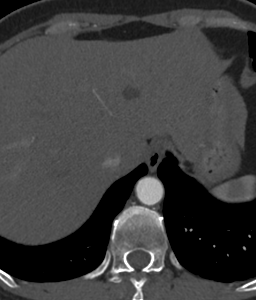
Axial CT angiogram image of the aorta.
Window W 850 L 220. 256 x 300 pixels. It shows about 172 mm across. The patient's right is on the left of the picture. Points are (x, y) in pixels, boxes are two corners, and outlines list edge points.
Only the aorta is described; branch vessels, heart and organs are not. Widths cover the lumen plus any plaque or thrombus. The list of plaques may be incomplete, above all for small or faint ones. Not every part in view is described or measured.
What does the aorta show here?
Aorta outline (144, 178) (154, 178) (162, 185) (163, 198) (159, 202) (146, 204) (136, 197) (135, 186): not aneurysmal, dissected or narrowed, about 19 mm across.